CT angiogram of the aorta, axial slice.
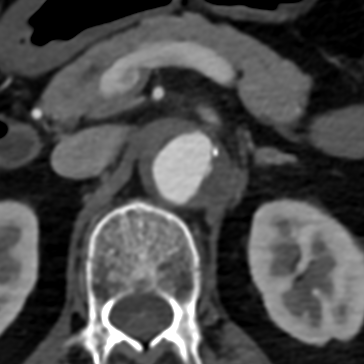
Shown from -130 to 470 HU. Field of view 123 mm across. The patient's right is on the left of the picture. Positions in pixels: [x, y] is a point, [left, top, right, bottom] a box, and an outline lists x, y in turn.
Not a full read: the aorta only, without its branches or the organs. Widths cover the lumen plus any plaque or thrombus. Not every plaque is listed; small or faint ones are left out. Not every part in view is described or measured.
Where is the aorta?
[136, 122, 232, 206].
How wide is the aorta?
Measuring 33 by 29 mm.
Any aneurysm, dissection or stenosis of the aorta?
Non-enhancing thickening of the wall.
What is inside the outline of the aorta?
Lumen: outline [196, 132, 203, 134, 210, 144, 205, 152, 209, 160, 199, 175, 199, 186, 185, 202, 168, 200, 154, 180, 154, 160, 178, 136], 45% of the cross-section, near 320 HU. Wall thickening: [217, 182], around most of the circumference.